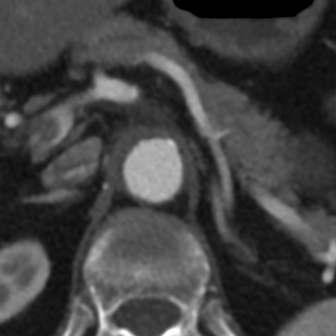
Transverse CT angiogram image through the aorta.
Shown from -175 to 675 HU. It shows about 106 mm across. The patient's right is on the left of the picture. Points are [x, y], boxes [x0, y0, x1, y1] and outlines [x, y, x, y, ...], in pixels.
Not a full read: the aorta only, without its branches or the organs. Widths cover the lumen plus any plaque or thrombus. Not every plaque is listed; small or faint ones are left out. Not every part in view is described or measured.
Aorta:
Aorta outline [133, 133, 170, 137, 181, 150, 181, 182, 169, 198, 140, 200, 127, 196, 118, 187, 118, 148]: single lumen, without aneurysm or stenosis, diameter about 22 mm. Lumen: [153, 175]. Non-calcified wall material: outline [133, 133, 140, 133, 141, 138, 132, 144, 132, 151, 123, 161, 121, 172, 126, 189, 122, 190, 116, 183, 116, 157, 120, 144], along the right wall.
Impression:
No aneurysm, dissection or stenosis here. Atherosclerosis, with non-calcified plaque or thrombus.